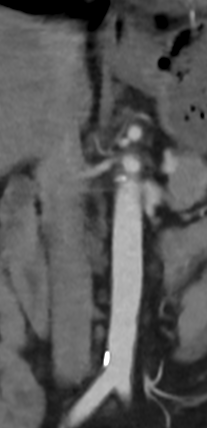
CT angiography of the abdomen, coronal view.
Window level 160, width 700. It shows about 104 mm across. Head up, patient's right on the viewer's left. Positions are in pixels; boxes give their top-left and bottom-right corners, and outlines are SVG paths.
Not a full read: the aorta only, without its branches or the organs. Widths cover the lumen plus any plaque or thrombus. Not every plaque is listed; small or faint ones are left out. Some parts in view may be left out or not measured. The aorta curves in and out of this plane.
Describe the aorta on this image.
Abdominal aorta: outline M118 176L132 178L139 186V192L144 194L139 197L141 203L139 210L141 287L135 314V335L131 346L129 387L92 388L105 371L103 361L105 352L109 350L113 296V227L118 192L121 188L116 185Z
- finding: not aneurysmal, dissected or narrowed
- size: up to about 14 mm wide on this picture
- calcified plaque: (x=106, y=359)